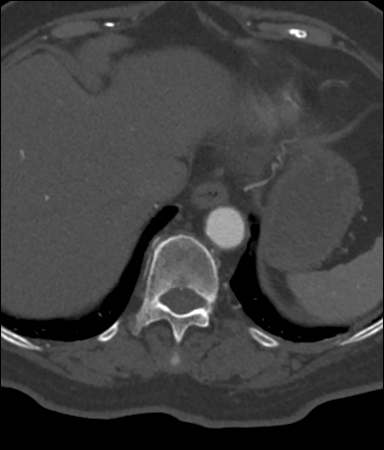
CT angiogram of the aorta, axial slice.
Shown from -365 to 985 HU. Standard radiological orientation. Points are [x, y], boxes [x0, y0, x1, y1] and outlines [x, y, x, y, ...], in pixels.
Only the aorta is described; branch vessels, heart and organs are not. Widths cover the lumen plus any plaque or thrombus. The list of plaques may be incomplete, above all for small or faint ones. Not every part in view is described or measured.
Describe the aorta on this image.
Aorta [206, 209, 243, 246]: no aneurysm, dissection or stenosis. Contrast-filled lumen: about 510 HU.